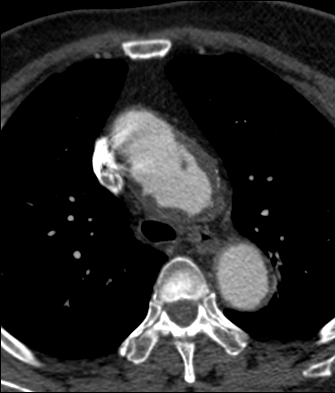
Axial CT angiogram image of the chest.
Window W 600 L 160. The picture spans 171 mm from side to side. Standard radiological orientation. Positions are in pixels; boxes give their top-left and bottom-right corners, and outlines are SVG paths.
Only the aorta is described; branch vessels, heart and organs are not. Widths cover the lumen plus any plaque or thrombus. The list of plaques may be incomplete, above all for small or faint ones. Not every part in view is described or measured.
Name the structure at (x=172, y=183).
Patent lumen of the ascending aorta.
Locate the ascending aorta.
x1=110 y1=110 x2=222 y2=219.
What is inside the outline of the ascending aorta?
Patent lumen: (x=172, y=183), about 250 HU. Non-calcified wall material: (x=184, y=165); (x=205, y=162).
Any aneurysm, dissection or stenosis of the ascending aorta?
Single lumen, without dissection or stenosis; this cut does not show the true width.
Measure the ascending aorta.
Cut lengthwise, about 34 mm wide.
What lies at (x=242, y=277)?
Patent lumen of the descending aorta.
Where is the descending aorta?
x1=217 y1=245 x2=266 y2=307.
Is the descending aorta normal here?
No aneurysm, dissection or stenosis.
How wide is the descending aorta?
About 25 mm wide, cut at a slant.
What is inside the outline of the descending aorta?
Patent lumen: near 240 HU.